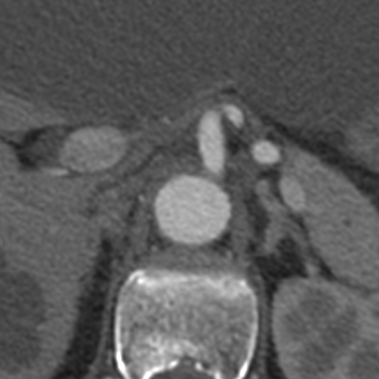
CT angiography of the abdomen, axial slice.
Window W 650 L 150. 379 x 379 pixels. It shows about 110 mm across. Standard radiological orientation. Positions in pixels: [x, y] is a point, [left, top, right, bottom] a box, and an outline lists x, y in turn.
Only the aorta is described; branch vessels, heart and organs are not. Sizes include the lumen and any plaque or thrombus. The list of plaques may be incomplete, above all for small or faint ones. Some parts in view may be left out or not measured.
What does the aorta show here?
Abdominal aorta outline [173, 176, 209, 176, 227, 194, 230, 217, 213, 239, 183, 244, 159, 229, 155, 197]: not aneurysmal, dissected or narrowed, diameter about 21 mm.